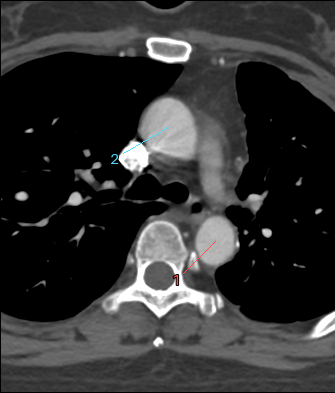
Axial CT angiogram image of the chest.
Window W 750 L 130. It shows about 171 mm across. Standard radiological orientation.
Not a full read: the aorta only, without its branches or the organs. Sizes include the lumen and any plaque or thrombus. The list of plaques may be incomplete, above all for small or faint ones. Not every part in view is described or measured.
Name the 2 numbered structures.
1. Contrast-filled lumen of the descending thoracic aorta.
2. Contrast-filled lumen of the ascending aorta.
Normal aorta here.